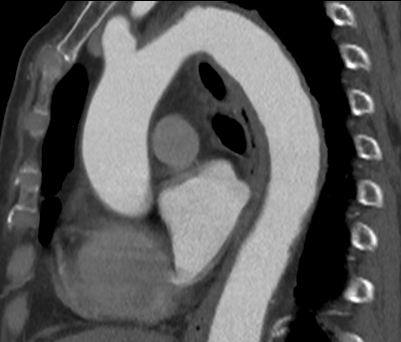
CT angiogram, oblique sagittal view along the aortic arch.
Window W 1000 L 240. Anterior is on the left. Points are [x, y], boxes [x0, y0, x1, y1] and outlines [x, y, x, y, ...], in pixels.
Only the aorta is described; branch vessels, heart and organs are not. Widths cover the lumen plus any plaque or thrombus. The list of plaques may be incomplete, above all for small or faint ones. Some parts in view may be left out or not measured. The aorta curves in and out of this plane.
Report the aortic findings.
Aorta from the ascending part to the descending thoracic part [83, 1, 325, 341]: not aneurysmal, dissected or narrowed. Non-calcified plaque or thrombus: outline [130, 13, 134, 15, 130, 18, 132, 26, 142, 42, 152, 36, 150, 33, 158, 25, 168, 29, 161, 36, 136, 51, 136, 40, 131, 36, 125, 19, 126, 16, 130, 16]; outline [193, 1, 220, 1, 232, 5, 240, 13, 229, 9, 218, 9, 216, 6, 198, 5, 187, 11, 176, 24, 170, 26, 168, 21, 180, 5]; outline [318, 129, 321, 130, 324, 141, 322, 146, 325, 148, 325, 161, 320, 176, 322, 181, 316, 187, 320, 154].